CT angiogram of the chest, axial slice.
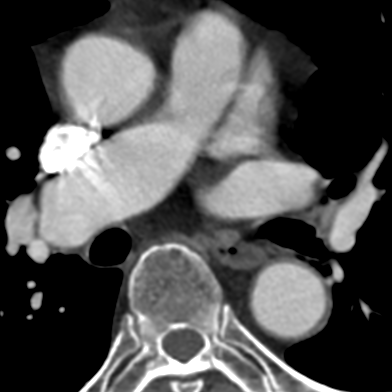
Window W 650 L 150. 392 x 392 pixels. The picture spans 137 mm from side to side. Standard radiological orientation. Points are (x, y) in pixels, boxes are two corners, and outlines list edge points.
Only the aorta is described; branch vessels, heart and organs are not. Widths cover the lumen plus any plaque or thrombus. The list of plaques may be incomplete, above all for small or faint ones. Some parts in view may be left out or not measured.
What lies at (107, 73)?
Contrast-filled lumen of the proximal ascending aorta.
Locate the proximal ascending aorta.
Outline (87, 38) (109, 38) (131, 47) (151, 63) (151, 84) (139, 102) (124, 115) (104, 123) (97, 131) (88, 131) (79, 124) (64, 83) (64, 65) (70, 51).
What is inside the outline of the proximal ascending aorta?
Contrast-filled lumen: near 310 HU.
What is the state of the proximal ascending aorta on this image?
Single lumen, without aneurysm or stenosis.
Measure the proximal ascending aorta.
About 31 mm across.
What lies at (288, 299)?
Contrast-filled lumen of the descending thoracic aorta.
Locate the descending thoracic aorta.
Outline (281, 252) (300, 252) (313, 258) (327, 272) (333, 285) (333, 304) (327, 318) (305, 336) (280, 337) (267, 332) (255, 320) (248, 305) (248, 285) (253, 272) (267, 258).
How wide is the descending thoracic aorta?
About 30 mm across.
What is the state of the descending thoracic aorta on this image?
Not aneurysmal, dissected or narrowed.
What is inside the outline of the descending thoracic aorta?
Contrast-filled lumen: outline (277, 264) (298, 266) (311, 273) (321, 285) (323, 311) (300, 334) (279, 334) (267, 328) (257, 318) (253, 306) (253, 293) (259, 278), near 300 HU. Non-calcified plaque or thrombus: (306, 263), along the left anterior wall.